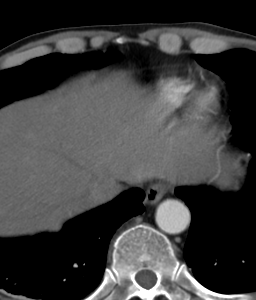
Axial CT angiography image of the chest.
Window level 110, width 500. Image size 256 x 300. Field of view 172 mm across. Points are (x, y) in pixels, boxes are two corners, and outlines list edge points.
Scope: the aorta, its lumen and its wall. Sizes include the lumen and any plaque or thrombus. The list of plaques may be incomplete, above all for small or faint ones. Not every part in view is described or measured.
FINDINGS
Descending thoracic aorta (156, 201)-(188, 233): not aneurysmal, dissected or narrowed, diameter about 22 mm. Contrast-filled lumen: about 220 HU.
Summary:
No aneurysm, dissection or stenosis here.